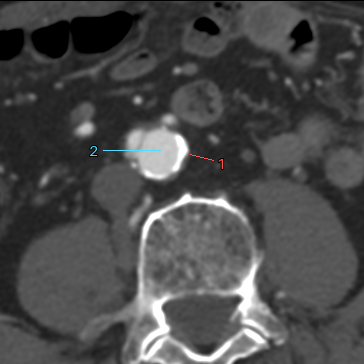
CT angiography of the abdomen, axial slice.
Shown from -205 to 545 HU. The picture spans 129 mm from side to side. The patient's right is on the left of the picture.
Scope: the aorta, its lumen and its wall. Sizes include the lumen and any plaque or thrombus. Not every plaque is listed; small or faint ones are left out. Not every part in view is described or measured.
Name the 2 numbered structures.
1. Calcified plaque in the abdominal aorta.
2. Patent lumen of the abdominal aorta.
No aneurysm, dissection or stenosis here. Aortic wall calcification.